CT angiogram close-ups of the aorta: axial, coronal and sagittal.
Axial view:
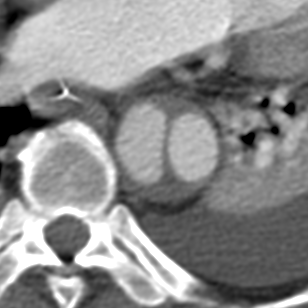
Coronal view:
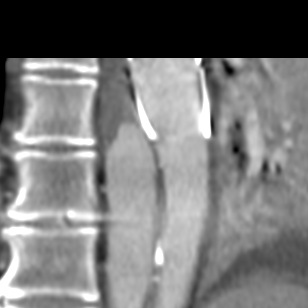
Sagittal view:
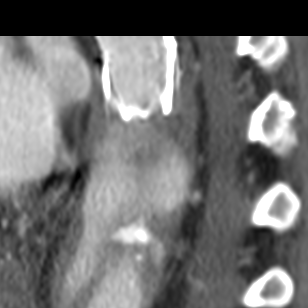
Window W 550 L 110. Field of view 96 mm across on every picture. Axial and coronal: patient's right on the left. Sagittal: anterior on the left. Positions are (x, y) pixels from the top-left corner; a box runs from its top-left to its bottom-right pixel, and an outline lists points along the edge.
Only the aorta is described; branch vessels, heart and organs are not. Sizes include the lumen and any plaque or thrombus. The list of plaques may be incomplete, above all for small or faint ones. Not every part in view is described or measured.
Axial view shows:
Descending thoracic aorta outline (157, 97) (191, 104) (210, 123) (216, 140) (216, 163) (210, 175) (190, 195) (170, 202) (148, 199) (130, 189) (118, 175) (112, 156) (114, 134) (125, 114) (139, 103): dissection, with two lumens, about 33 mm across. True lumen: (192, 147), along the left wall, near 230 HU. False lumen: outline (143, 103) (151, 103) (165, 115) (160, 173) (156, 180) (147, 182) (136, 180) (129, 173) (116, 149) (120, 126), on the right side, near 210 HU. Non-calcified plaque or thrombus: (168, 188), on the posterior side; (173, 108), on the anterior side.
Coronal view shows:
Descending thoracic aorta outline (104, 58) (204, 60) (198, 64) (207, 98) (200, 126) (209, 137) (215, 199) (209, 201) (207, 234) (200, 237) (204, 247) (198, 249) (202, 255) (189, 274) (181, 307) (112, 307) (108, 298) (108, 193) (102, 155) (106, 140) (100, 123) (108, 75): dissection, greatest width here about 33 mm. Lumen: (131, 201); (185, 186). Non-calcified plaque or thrombus: (117, 109); (161, 195). Wall calcification: (159, 256).
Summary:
Dissection of the descending thoracic aorta. Calcified plaque.